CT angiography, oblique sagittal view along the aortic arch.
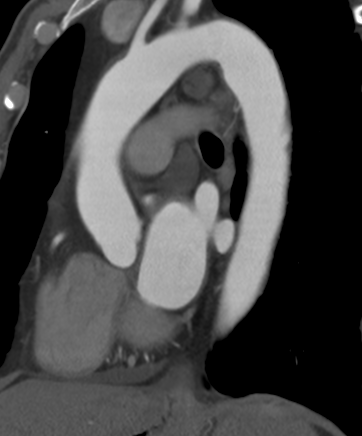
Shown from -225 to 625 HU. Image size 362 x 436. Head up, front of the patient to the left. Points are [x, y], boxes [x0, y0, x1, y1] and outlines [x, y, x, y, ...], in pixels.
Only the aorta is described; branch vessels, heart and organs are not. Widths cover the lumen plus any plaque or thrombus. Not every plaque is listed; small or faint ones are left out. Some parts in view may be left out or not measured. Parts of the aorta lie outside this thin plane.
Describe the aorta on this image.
Aorta from the ascending part to the descending thoracic part: outline [216, 20, 241, 26, 266, 48, 290, 123, 280, 219, 252, 301, 231, 323, 223, 315, 223, 293, 254, 156, 245, 113, 217, 59, 185, 67, 129, 128, 116, 163, 132, 207, 79, 207, 77, 196, 78, 139, 104, 76, 137, 40, 150, 44, 181, 26]
- finding: not aneurysmal, dissected or narrowed